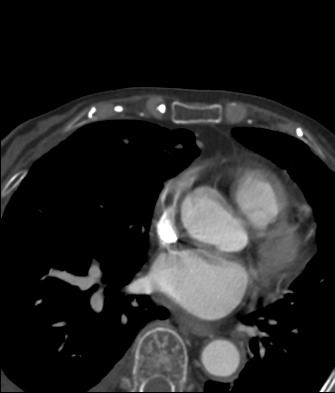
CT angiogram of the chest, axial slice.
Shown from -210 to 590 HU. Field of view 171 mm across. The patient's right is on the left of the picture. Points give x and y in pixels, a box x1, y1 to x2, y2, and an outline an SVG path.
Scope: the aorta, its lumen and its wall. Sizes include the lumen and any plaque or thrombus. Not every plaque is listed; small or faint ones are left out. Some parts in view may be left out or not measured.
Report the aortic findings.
Descending thoracic aorta x1=203 y1=341 x2=237 y2=375: single lumen, without aneurysm or stenosis, measuring 19 by 18 mm.